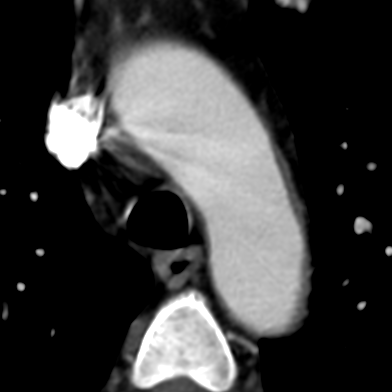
Transverse CT angiogram image through the upper chest.
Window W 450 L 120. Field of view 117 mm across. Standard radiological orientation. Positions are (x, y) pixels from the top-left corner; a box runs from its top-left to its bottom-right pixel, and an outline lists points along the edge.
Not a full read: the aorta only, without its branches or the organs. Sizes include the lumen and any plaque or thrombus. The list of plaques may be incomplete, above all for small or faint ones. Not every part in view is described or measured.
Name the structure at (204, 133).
Contrast-filled lumen of the aortic arch.
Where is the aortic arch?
Outline (156, 46) (186, 48) (208, 59) (242, 95) (267, 134) (287, 203) (301, 235) (294, 311) (277, 330) (258, 330) (228, 307) (212, 273) (212, 241) (203, 212) (165, 165) (145, 152) (120, 125) (120, 116) (113, 107) (113, 71) (141, 50).
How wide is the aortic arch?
Cut lengthwise, about 33 mm wide.
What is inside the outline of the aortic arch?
Contrast-filled lumen: about 230 HU.
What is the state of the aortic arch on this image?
No aneurysm, dissection or stenosis.